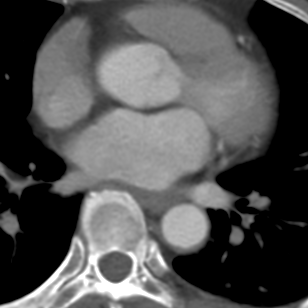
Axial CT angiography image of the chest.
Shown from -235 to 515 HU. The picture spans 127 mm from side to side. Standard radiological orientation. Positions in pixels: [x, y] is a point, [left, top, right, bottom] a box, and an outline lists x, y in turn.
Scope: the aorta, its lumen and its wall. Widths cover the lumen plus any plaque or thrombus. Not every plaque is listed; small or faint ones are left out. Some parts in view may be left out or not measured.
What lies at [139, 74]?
Patent lumen of the ascending aorta.
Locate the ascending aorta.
Outline [134, 44, 160, 47, 178, 67, 183, 75, 183, 83, 180, 93, 173, 100, 134, 106, 103, 87, 99, 81, 99, 66, 103, 58, 113, 50].
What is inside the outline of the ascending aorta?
Patent lumen: about 270 HU.
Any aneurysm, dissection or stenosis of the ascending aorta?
Unremarkable.
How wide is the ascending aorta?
Short axis about 25 mm (oblique cut).
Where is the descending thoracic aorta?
Outline [179, 205, 194, 205, 206, 220, 206, 233, 194, 245, 173, 245, 164, 236, 163, 216].
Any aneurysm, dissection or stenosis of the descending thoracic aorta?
Normal.
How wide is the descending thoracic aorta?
19 x 17 mm.
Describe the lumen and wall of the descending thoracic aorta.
Patent lumen: about 300 HU.